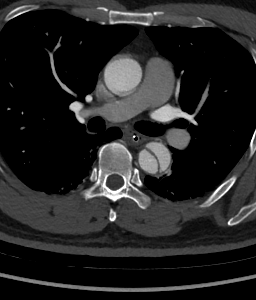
Transverse CT angiogram image through the chest.
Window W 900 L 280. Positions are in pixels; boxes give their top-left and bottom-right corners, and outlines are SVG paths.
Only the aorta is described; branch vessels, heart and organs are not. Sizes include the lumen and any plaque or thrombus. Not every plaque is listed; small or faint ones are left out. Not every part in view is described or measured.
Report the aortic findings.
Proximal ascending aorta x1=104 y1=58 x2=141 y2=95: single lumen, without aneurysm or stenosis. Lumen: near 430 HU.
Descending thoracic aorta x1=139 y1=142 x2=170 y2=173: dissected, with a true and a false lumen. True lumen: (x=146, y=164), along the right posterior wall, about 400 HU. False lumen: (x=162, y=154), on the left anterior side, about 390 HU.
The ascending aorta is spared here and on the rest of the scan: Stanford type B.